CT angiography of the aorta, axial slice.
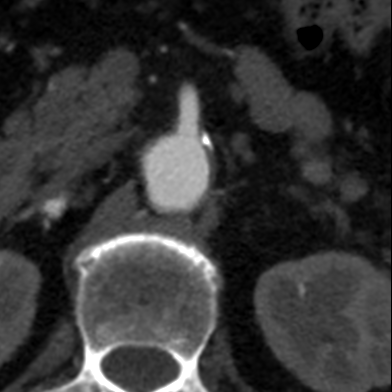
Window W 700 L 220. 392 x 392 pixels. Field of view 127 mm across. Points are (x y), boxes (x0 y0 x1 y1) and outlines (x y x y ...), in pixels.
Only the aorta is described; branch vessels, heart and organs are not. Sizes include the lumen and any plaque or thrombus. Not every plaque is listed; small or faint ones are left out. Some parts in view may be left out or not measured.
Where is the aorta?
(144 123 209 209).
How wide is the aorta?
About 21 mm wide, cut at a slant.
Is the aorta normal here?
Single lumen, without aneurysm or stenosis.
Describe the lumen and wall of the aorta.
Contrast-filled lumen: about 350 HU.